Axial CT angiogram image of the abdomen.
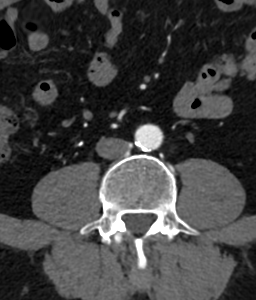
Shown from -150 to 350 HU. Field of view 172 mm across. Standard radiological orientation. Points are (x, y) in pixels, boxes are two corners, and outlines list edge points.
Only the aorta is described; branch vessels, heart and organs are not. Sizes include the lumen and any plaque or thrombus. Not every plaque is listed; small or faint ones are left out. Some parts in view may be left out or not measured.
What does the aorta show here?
Abdominal aorta (137, 125)-(161, 148): not aneurysmal, dissected or narrowed, 17 x 16 mm.